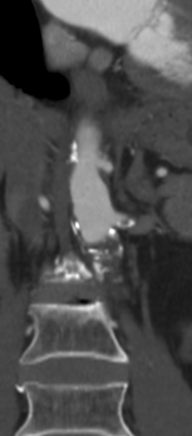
Coronal CT angiogram reformat of the abdominal aorta.
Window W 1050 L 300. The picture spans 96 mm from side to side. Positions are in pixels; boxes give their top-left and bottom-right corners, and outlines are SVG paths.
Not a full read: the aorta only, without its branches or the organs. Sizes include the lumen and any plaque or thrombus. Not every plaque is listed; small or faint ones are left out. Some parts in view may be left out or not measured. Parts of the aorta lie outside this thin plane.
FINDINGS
Abdominal aorta x1=67 y1=116 x2=123 y2=267: not aneurysmal, dissected or narrowed, greatest width here about 22 mm. Lumen: outline M83 125L93 126L95 150L111 163L108 171L100 168L98 175L117 212L115 225L92 243L81 235L82 221L74 216L70 193L71 174L79 167L78 154L84 148L78 138Z. Non-calcified plaque or thrombus: (x=102, y=174); (x=111, y=259). Wall calcification: (x=74, y=146); (x=74, y=157); (x=77, y=225); (x=112, y=232).
Conclusion:
No aneurysm, dissection or stenosis here. Calcified and non-calcified wall material.